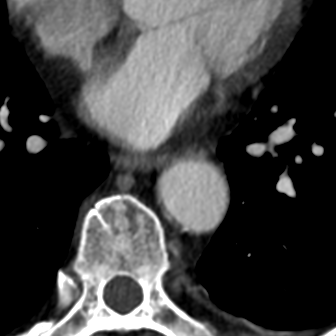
Transverse CT angiogram image through the chest.
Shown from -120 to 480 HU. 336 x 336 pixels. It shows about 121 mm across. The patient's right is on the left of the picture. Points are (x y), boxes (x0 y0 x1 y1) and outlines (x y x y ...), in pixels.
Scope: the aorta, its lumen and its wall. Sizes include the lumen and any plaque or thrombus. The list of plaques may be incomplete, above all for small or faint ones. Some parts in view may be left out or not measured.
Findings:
Descending aorta (161 162 225 229): no aneurysm, dissection or stenosis, measuring 26 by 22 mm.
Impression:
No aneurysm, dissection or stenosis here.